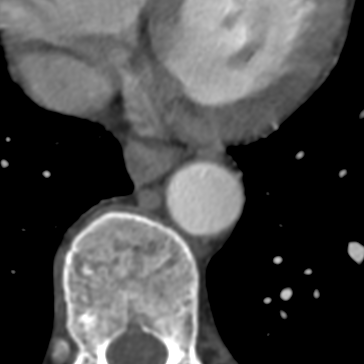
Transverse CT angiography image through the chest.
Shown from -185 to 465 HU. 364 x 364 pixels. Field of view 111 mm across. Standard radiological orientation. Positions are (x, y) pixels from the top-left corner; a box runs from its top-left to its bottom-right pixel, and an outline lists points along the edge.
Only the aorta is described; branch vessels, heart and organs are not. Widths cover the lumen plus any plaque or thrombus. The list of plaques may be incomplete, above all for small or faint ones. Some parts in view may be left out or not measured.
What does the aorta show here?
Descending thoracic aorta: (167, 163)-(241, 234)
- finding: unremarkable
- size: measuring 23 by 22 mm
- lumen: near 270 HU